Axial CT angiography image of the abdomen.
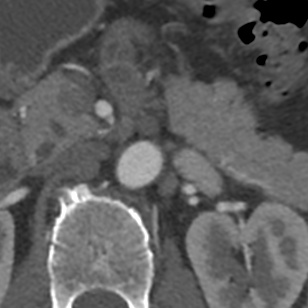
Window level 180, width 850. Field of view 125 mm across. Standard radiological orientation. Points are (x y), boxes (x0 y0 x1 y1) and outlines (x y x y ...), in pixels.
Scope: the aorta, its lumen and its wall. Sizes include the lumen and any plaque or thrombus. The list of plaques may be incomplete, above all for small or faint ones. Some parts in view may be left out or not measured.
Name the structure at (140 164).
Contrast-filled lumen of the abdominal aorta.
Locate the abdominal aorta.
(118 143 160 185).
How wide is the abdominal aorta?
Short axis about 16 mm (oblique cut).
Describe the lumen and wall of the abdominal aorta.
Contrast-filled lumen: near 320 HU.
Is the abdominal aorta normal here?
Unremarkable.